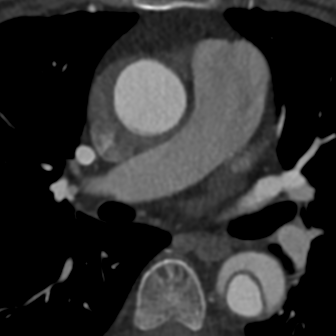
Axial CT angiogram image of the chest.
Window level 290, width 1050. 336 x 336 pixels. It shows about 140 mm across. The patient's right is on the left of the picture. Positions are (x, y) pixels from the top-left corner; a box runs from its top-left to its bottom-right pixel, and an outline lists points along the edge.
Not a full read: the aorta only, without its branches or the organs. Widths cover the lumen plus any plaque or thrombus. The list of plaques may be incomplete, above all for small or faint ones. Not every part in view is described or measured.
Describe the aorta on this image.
Descending thoracic aorta (219, 252)-(284, 316): dissection, with two lumens, about 28 mm across. True lumen: outline (242, 273) (255, 281) (260, 291) (263, 307) (258, 316) (242, 316) (227, 304) (226, 292) (230, 280), along the right posterior wall, about 430 HU. False lumen: (268, 274), along the left anterior wall, about 340 HU.